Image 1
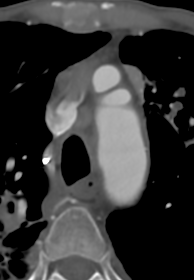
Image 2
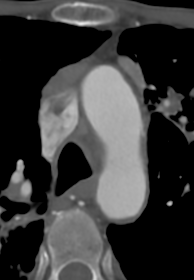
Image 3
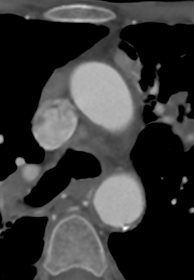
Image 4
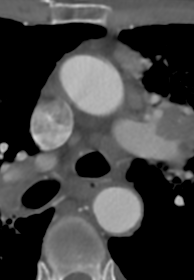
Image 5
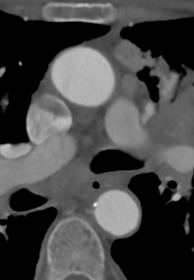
Axial CT angiogram series of the aorta from top to bottom.
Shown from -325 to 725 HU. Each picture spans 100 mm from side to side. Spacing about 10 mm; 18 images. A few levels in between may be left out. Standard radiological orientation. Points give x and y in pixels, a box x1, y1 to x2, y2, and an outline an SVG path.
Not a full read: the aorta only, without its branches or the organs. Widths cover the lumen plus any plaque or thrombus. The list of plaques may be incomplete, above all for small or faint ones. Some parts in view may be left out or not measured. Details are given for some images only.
Image 2. Aortic arch x1=82 y1=66 x2=145 y2=217: single lumen, without aneurysm or stenosis, cut lengthwise, about 26 mm wide.
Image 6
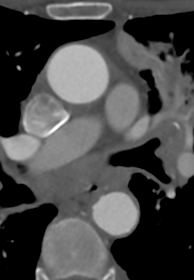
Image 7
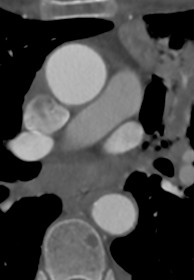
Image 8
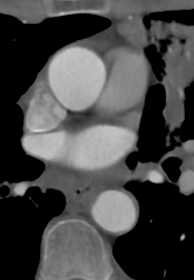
Image 6. Ascending aorta x1=47 y1=45 x2=107 y2=103: no aneurysm, dissection or stenosis, measuring 32 by 30 mm. Descending aorta x1=93 y1=192 x2=137 y2=234: single lumen, without aneurysm or stenosis, measuring 23 by 22 mm.
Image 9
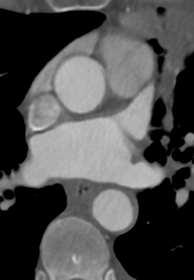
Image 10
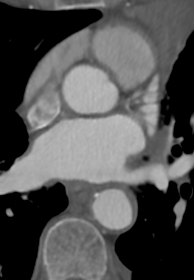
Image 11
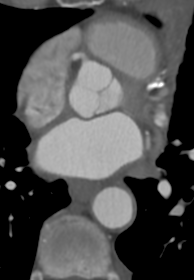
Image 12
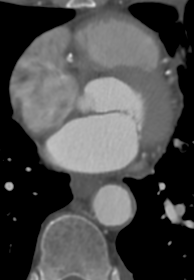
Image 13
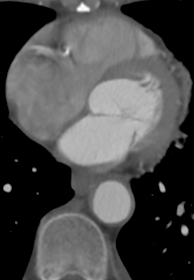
Image 9. Ascending aorta x1=55 y1=55 x2=103 y2=112: not aneurysmal, dissected or narrowed, 30 x 25 mm. Descending aorta x1=93 y1=189 x2=132 y2=230: no aneurysm, dissection or stenosis, measuring 22 by 19 mm.
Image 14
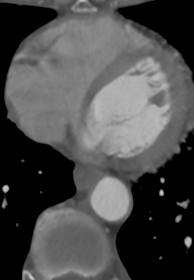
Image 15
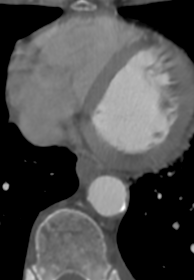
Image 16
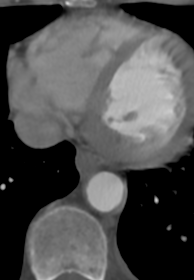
Image 15. Descending aorta x1=89 y1=176 x2=127 y2=215: not aneurysmal, dissected or narrowed, 22 x 19 mm. Calcified plaque: (x=123, y=207), along the left posterior wall.
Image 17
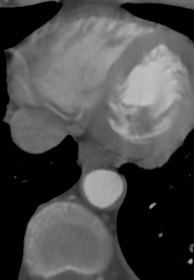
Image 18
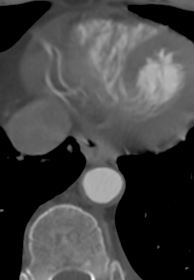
Image 18. Descending aorta x1=84 y1=167 x2=122 y2=202: not aneurysmal, dissected or narrowed, 20 x 18 mm.
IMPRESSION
No aneurysm, dissection or stenosis on these images. Atherosclerosis, with aortic wall calcification.